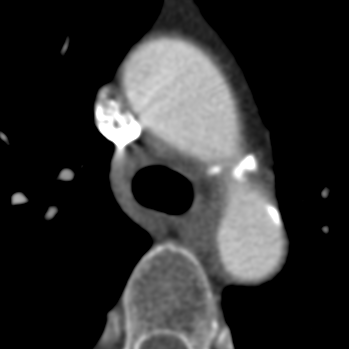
Axial CT angiogram image of the upper chest.
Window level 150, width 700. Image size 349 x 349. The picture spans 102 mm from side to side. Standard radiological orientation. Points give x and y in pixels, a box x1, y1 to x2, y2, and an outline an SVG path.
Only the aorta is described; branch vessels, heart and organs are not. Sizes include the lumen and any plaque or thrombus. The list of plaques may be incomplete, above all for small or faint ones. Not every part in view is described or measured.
FINDINGS
Aortic arch outline M159 40L199 51L232 100L236 143L255 155L246 181L273 201L280 217V257L259 278H238L221 261L219 226L228 204V180L209 177L199 156L144 126L127 98V65L144 46Z: single lumen, without aneurysm or stenosis, seen along its length, about 25 mm in width. Wall calcification: (x=248, y=162); (x=273, y=212).
Impression:
No aneurysm, dissection or stenosis here. Atherosclerosis, with calcified plaque.